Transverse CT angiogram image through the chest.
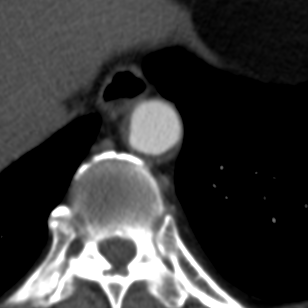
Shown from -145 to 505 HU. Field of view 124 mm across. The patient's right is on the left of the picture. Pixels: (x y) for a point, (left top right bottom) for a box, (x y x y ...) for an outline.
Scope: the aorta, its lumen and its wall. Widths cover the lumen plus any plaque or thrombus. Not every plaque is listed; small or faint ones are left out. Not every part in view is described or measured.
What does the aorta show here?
Descending aorta: outline (143 102 165 103 176 114 179 122 181 142 160 161 150 161 139 156 121 135 126 114)
- finding: single lumen, without aneurysm or stenosis
- size: measuring 25 by 23 mm
- patent lumen: outline (143 102 165 103 176 114 179 122 177 141 159 154 139 151 130 144 131 116)
- non-calcified wall material: (125 129), on the right side; outline (173 146 175 149 160 161 150 161 137 154 159 155), along the posterior wall